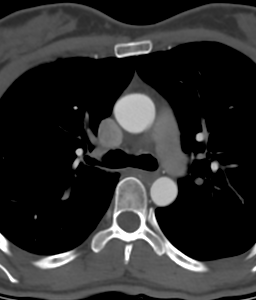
CT angiogram of the chest, axial slice.
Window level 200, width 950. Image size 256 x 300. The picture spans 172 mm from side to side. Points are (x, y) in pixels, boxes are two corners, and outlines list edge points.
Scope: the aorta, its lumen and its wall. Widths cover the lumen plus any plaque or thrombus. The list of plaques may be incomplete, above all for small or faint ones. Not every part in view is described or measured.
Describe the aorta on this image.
Ascending aorta: outline (134, 94) (147, 97) (153, 106) (152, 120) (140, 131) (130, 131) (125, 128) (117, 119) (115, 113) (116, 104) (122, 98)
- finding: normal
- size: 26 x 25 mm
Descending thoracic aorta: outline (161, 178) (168, 179) (175, 185) (174, 197) (164, 204) (158, 204) (152, 197) (152, 187) (154, 183)
- finding: unremarkable
- size: measuring 18 by 16 mm
- patent lumen: near 410 HU